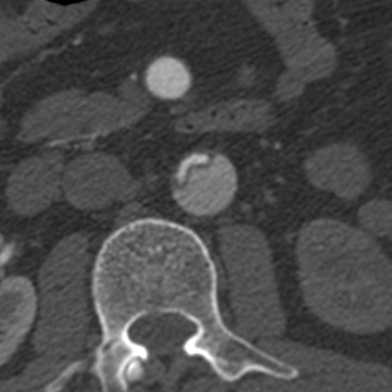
Transverse CT angiography image through the abdomen.
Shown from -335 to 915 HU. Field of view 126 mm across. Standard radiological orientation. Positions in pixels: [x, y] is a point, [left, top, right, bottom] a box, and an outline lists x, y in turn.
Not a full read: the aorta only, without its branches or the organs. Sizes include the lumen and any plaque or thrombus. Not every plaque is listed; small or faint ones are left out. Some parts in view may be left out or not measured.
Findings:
Abdominal aorta [175, 153, 236, 215]: dissected, with a true and a false lumen, diameter about 20 mm. True lumen: [188, 166], on the right anterior side. False lumen: outline [215, 155, 223, 155, 232, 164, 236, 189, 230, 202, 216, 213, 194, 215, 177, 202, 175, 190, 181, 189, 198, 168, 206, 168], near 260 HU.
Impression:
Dissection of the abdominal aorta.